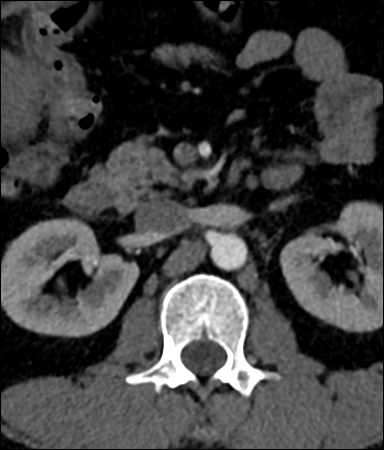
Axial CT angiogram image of the abdomen.
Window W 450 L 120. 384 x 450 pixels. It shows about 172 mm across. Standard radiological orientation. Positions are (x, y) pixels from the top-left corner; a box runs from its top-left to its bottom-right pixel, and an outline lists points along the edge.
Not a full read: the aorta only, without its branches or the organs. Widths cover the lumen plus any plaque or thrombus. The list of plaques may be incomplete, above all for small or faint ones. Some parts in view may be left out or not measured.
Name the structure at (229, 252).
Contrast-filled lumen of the abdominal aorta.
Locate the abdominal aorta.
Outline (213, 234) (232, 236) (240, 240) (245, 245) (243, 262) (235, 267) (220, 267) (213, 260) (213, 246) (210, 243).
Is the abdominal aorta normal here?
Normal.
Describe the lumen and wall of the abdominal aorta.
Contrast-filled lumen: near 240 HU.
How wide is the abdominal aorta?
18 x 14 mm.